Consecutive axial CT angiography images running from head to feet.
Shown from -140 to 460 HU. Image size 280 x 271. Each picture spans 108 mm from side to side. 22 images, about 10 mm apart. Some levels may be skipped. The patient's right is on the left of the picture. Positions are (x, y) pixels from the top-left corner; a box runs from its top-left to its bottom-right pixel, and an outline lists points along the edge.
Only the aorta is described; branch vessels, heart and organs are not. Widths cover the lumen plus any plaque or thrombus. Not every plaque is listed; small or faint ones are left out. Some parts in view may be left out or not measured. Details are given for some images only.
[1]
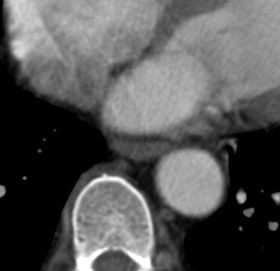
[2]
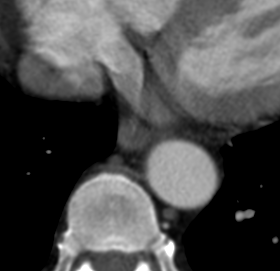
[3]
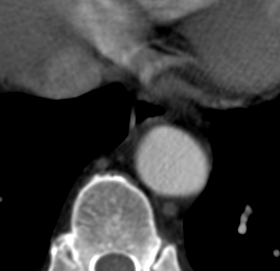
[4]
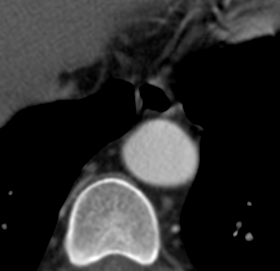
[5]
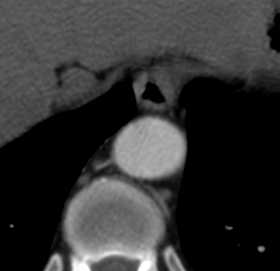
Image 3. Descending aorta outline (156, 128) (180, 131) (198, 147) (205, 159) (205, 177) (198, 189) (187, 193) (163, 193) (142, 177) (138, 156) (145, 140): not aneurysmal, dissected or narrowed, measuring 28 by 24 mm.
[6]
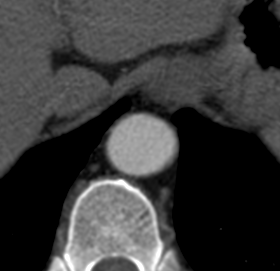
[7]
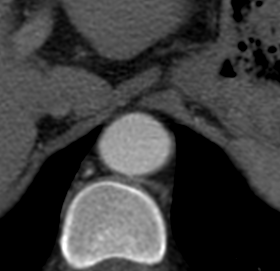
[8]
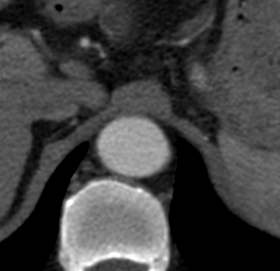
Image 8. Aorta outline (120, 119) (146, 119) (160, 132) (165, 142) (165, 160) (156, 169) (143, 175) (130, 175) (118, 172) (110, 164) (105, 154) (105, 140) (110, 127): not aneurysmal, dissected or narrowed, 24 x 22 mm.
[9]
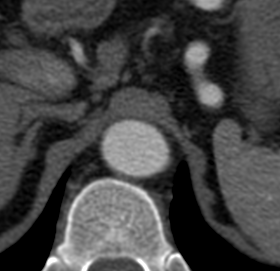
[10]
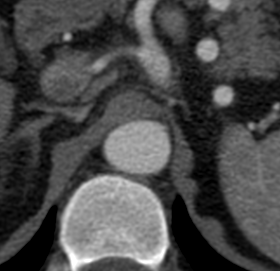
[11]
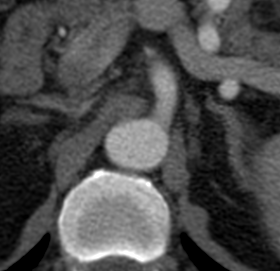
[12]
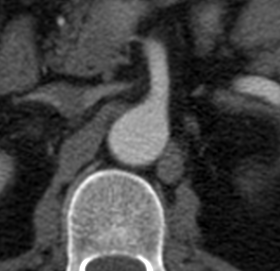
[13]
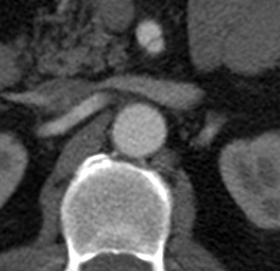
Image 10. Aorta outline (138, 121) (161, 126) (172, 140) (172, 158) (156, 174) (124, 170) (114, 163) (110, 154) (110, 141) (117, 130): no aneurysm, dissection or stenosis, measuring 25 by 21 mm.
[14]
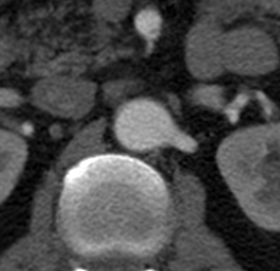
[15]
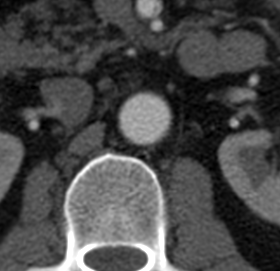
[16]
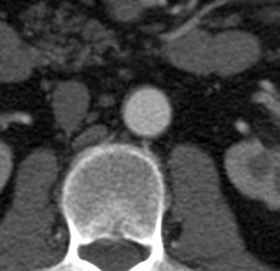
Image 14. Abdominal aorta outline (133, 102) (153, 102) (169, 116) (170, 132) (165, 141) (151, 148) (128, 148) (117, 137) (117, 118): not aneurysmal, dissected or narrowed, 22 x 18 mm.
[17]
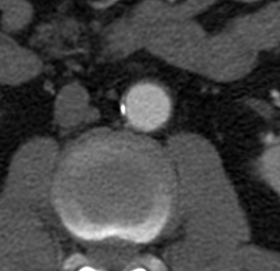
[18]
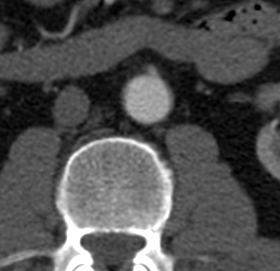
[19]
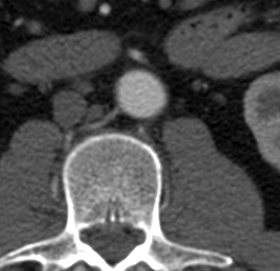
Image 18. Abdominal aorta outline (136, 77) (156, 77) (163, 84) (169, 107) (160, 118) (135, 120) (121, 106) (123, 88): no aneurysm, dissection or stenosis, 19 x 17 mm.
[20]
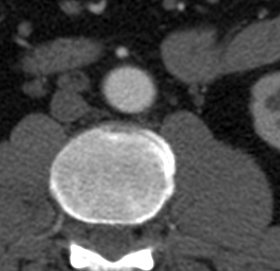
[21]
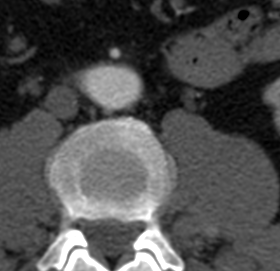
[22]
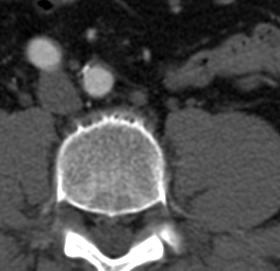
Image 22. Left iliac artery (97, 77): no dissection or stenosis seen.
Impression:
No aneurysm, dissection or stenosis on these images. Atherosclerosis, with calcified and non-calcified wall material.